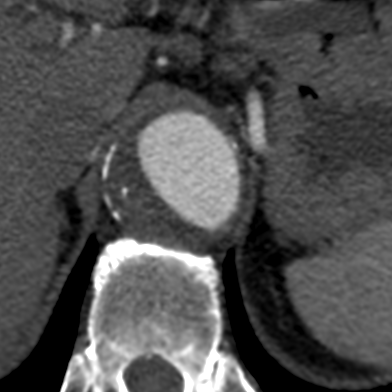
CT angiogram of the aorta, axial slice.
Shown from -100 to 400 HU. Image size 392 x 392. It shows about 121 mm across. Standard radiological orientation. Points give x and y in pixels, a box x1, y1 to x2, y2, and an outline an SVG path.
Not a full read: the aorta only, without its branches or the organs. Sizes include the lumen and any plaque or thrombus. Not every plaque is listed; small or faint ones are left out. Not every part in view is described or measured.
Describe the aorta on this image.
[{"segment": "aorta", "location": "x1=102 y1=110 x2=243 y2=250", "finding": "aneurysmal dilatation", "size": "44 x 43 mm", "patent lumen": "outline M181 112L203 116L221 132L234 152L238 175L236 202L228 217L214 228L194 224L181 215L152 184L139 156V139L146 127L162 116Z, on the left anterior side", "non-calcified plaque or thrombus": "outline M157 110L163 115L138 139V156L151 184L194 225L227 226L188 250L127 235L111 199L102 195L103 187H111L115 170L111 143L129 123Z, on the right posterior side, near 30 HU"}]